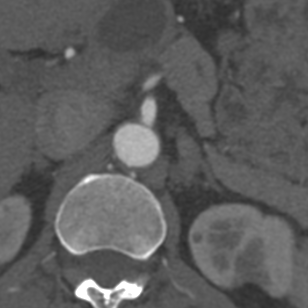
CT angiography of the abdomen, axial slice.
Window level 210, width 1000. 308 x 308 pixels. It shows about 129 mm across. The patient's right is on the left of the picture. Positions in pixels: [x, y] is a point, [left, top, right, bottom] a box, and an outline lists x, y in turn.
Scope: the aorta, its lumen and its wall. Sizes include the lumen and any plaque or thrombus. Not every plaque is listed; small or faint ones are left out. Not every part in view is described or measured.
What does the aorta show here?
Abdominal aorta [115, 124, 158, 164]: not aneurysmal, dissected or narrowed, diameter about 18 mm.